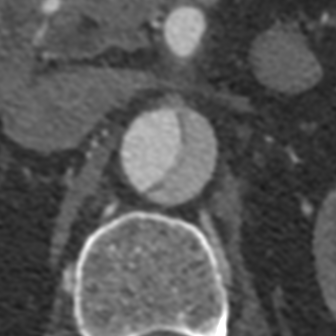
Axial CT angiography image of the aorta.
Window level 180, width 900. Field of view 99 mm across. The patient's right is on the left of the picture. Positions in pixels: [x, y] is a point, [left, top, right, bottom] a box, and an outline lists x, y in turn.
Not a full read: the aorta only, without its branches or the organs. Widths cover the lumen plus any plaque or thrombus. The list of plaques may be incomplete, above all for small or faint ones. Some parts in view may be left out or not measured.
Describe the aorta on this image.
[{"segment": "aorta", "location": "[122, 109, 214, 201]", "finding": "dissection, with two lumens", "size": "28 x 27 mm", "true lumen": "outline [159, 109, 177, 111, 180, 141, 185, 150, 156, 183, 141, 192, 124, 170, 122, 144, 124, 135, 143, 113], along the right wall", "false lumen": "outline [190, 112, 212, 132, 214, 157, 210, 175, 181, 201, 157, 201, 153, 194, 165, 187, 162, 178, 170, 170, 175, 172, 175, 167, 183, 162, 181, 155, 188, 143, 186, 118], on the left posterior side, about 230 HU"}]